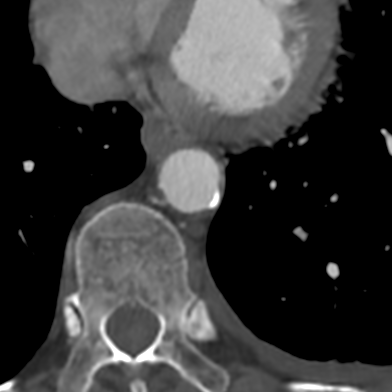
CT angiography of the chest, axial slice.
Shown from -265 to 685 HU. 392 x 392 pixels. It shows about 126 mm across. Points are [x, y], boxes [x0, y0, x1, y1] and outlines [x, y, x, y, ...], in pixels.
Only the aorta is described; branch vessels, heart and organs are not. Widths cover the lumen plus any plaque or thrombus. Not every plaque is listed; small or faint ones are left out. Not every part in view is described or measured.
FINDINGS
Descending aorta outline [182, 149, 199, 149, 218, 166, 220, 200, 211, 209, 183, 211, 167, 200, 159, 187, 165, 160]: not aneurysmal, dissected or narrowed, measuring 21 by 20 mm. Calcified plaque: [215, 200], along the left posterior wall.
Impression:
No aneurysm, dissection or stenosis here. Atherosclerosis, with aortic wall calcification.